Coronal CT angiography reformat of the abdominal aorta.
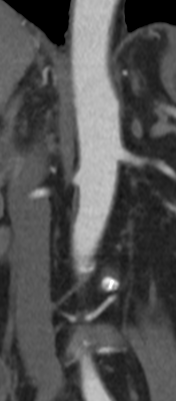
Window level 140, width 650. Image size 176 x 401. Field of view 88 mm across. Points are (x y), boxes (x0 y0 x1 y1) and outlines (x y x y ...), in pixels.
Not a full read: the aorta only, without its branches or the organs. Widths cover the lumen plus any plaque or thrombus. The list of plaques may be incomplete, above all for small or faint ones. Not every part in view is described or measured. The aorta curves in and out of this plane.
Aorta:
Aorta from the descending thoracic part to the abdominal part outline (76 0 116 0 107 30 106 65 118 102 119 141 124 150 116 163 104 240 87 258 90 261 84 269 78 269 70 248 72 202 77 191 73 188 78 186 80 168 72 78): not aneurysmal, dissected or narrowed, greatest width here about 22 mm. Non-calcified plaque or thrombus: outline (76 187 79 188 79 206 76 218 72 220 72 202 74 193 77 191); outline (103 228 106 229 106 234 102 244 97 248 96 243).
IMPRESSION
No aneurysm, dissection or stenosis here. Atherosclerosis, with non-calcified plaque or thrombus.